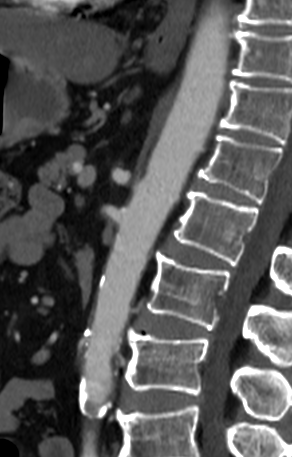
CT angiogram of the abdomen, sagittal view.
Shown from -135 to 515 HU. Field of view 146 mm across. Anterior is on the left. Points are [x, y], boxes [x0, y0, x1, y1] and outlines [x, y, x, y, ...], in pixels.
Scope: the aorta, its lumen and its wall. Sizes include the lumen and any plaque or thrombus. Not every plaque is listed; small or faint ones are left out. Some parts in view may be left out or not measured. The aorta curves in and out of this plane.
FINDINGS
Aorta from the diaphragm to the abdominal part [78, 20, 234, 432]: single lumen, without aneurysm or stenosis, only partly in this plane. Non-calcified wall material: [95, 423]; [114, 363]; [229, 49]. Calcified plaque: [82, 396]; [87, 332]; [102, 280].
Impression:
No aneurysm, dissection or stenosis here. Atherosclerosis, with calcified plaque and non-calcified plaque or thrombus.